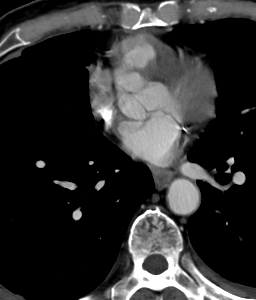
Axial CT angiography image of the chest.
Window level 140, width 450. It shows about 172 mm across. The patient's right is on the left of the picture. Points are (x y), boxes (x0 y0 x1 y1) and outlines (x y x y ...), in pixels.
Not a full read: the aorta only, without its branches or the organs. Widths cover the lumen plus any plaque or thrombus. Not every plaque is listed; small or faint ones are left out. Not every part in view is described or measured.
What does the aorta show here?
[{"segment": "descending thoracic aorta", "location": "(167 179 198 214)", "finding": "no aneurysm, dissection or stenosis", "size": "24 x 21 mm", "lumen": "about 230 HU"}]